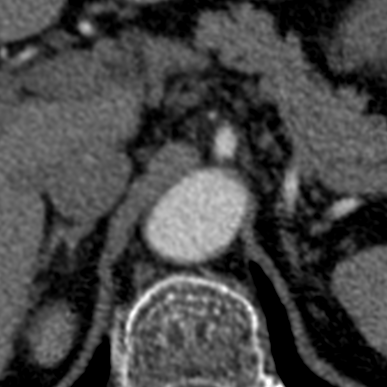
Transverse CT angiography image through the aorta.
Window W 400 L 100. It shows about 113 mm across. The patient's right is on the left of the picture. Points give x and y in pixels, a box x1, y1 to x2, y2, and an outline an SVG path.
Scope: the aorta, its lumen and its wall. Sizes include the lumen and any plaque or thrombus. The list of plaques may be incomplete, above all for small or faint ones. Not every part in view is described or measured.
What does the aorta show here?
Aorta: x1=149 y1=171 x2=243 y2=260
- finding: not aneurysmal, dissected or narrowed
- size: short axis about 22 mm (oblique cut)